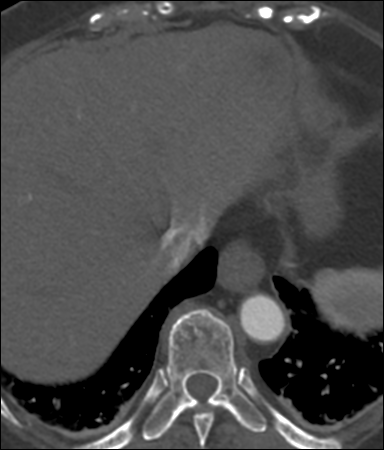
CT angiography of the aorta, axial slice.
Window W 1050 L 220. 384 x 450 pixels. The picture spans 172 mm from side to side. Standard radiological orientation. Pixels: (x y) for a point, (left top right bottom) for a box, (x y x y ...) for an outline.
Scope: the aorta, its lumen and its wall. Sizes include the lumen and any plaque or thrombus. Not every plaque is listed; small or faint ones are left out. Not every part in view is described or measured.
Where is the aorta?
(240 296 284 339).
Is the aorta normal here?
Not aneurysmal, dissected or narrowed.
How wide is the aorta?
Measuring 21 by 19 mm.
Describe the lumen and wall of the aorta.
Lumen: about 410 HU.